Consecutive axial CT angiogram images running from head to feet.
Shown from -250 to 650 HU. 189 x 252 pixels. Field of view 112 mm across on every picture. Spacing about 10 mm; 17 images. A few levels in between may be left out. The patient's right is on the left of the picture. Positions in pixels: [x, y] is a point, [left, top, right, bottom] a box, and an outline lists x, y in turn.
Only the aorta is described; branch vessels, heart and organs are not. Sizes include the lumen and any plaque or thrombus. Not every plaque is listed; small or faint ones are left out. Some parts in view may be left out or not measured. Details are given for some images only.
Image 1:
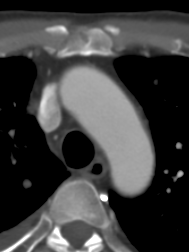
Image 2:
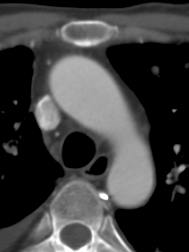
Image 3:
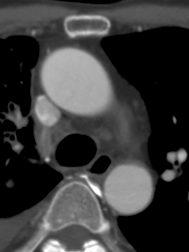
Image 2. Aortic arch outline [68, 57, 82, 57, 97, 64, 113, 82, 123, 102, 131, 129, 145, 150, 151, 171, 149, 191, 141, 200, 135, 203, 120, 203, 109, 190, 109, 176, 118, 156, 118, 141, 106, 132, 85, 125, 65, 110, 53, 95, 51, 73, 62, 60]: not aneurysmal, dissected or narrowed, cut lengthwise, about 32 mm wide.
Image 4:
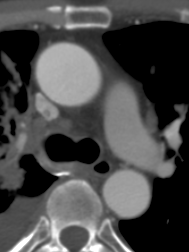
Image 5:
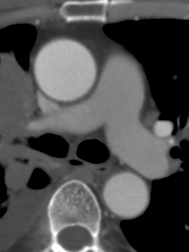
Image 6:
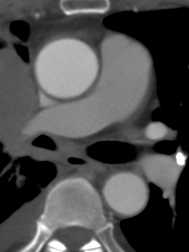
Image 4. Ascending aorta outline [59, 43, 68, 43, 83, 49, 97, 67, 99, 82, 96, 91, 88, 99, 79, 103, 67, 105, 51, 99, 42, 90, 36, 77, 36, 66, 41, 55, 47, 49]: borderline in width, below aneurysm size; no dissection or stenosis, diameter about 37 mm. Descending aorta outline [121, 171, 131, 171, 140, 175, 148, 188, 147, 203, 140, 211, 130, 216, 122, 216, 118, 213, 109, 205, 104, 196, 104, 187, 107, 181]: no aneurysm, dissection or stenosis, diameter about 27 mm.
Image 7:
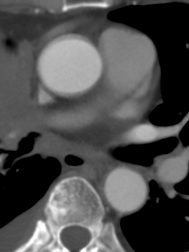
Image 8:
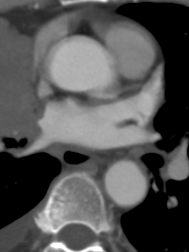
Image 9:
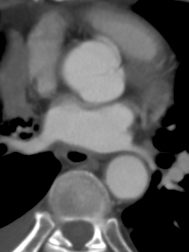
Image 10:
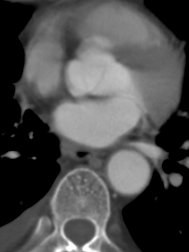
Image 10. Descending aorta outline [119, 152, 136, 153, 148, 166, 145, 182, 136, 191, 122, 192, 112, 184, 109, 177, 109, 163]: single lumen, without aneurysm or stenosis, 25 x 24 mm.
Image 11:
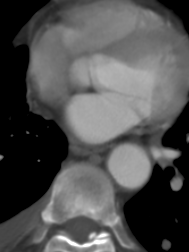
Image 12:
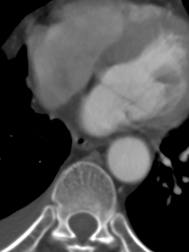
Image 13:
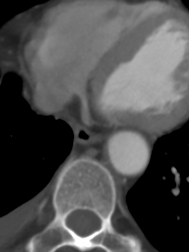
Image 11. Descending aorta outline [124, 145, 130, 145, 138, 149, 149, 162, 147, 175, 140, 184, 135, 186, 120, 184, 109, 168, 111, 156, 118, 148]: no aneurysm, dissection or stenosis, 25 x 23 mm.
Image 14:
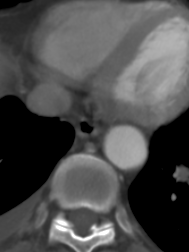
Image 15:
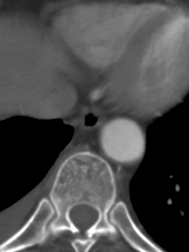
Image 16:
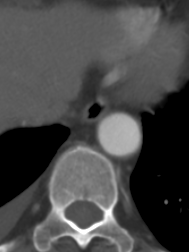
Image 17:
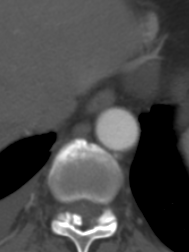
Image 15. Descending aorta outline [117, 120, 126, 120, 132, 123, 140, 132, 142, 150, 133, 159, 119, 160, 109, 156, 103, 146, 104, 130]: single lumen, without aneurysm or stenosis, about 24 mm across.
Impression:
Borderline calibre of the ascending aorta, seen from images 4 to 9. No dissection or stenosis on these images.